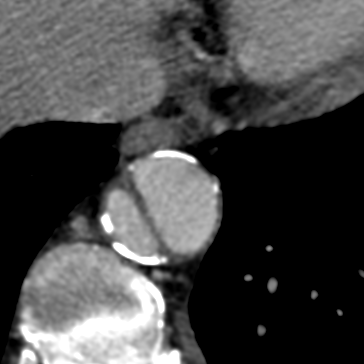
CT angiogram of the aorta, axial slice.
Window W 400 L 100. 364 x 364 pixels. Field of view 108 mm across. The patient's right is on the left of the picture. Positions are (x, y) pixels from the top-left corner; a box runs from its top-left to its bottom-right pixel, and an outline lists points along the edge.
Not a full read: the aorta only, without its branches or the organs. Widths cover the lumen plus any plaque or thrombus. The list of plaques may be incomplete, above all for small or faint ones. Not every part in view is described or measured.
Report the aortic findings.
Aorta outline (152, 151) (188, 153) (198, 170) (216, 184) (216, 218) (209, 236) (195, 250) (177, 252) (161, 266) (141, 264) (117, 252) (101, 224) (108, 197) (128, 184) (131, 165): dissection, measuring 36 by 30 mm. True lumen: (128, 224), on the right posterior side, about 150 HU. False lumen: (183, 206), on the left anterior side, about 160 HU. Wall calcification: (106, 221), along the right wall; (121, 249), along the right posterior wall; (159, 154), on the anterior side; (215, 188), along the left anterior wall.